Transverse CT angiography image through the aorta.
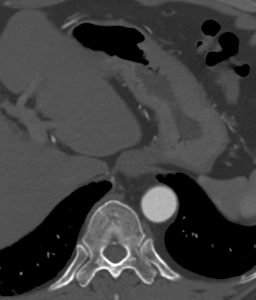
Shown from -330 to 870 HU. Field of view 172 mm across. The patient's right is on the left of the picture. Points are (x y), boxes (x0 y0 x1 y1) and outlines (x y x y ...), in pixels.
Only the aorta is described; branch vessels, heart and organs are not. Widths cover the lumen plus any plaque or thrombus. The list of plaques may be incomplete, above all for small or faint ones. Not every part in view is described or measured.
Findings:
Aorta (141 186 176 221): not aneurysmal, dissected or narrowed, measuring 25 by 23 mm. Patent lumen: near 510 HU.
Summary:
No aneurysm, dissection or stenosis here.